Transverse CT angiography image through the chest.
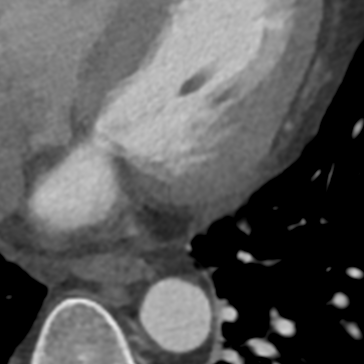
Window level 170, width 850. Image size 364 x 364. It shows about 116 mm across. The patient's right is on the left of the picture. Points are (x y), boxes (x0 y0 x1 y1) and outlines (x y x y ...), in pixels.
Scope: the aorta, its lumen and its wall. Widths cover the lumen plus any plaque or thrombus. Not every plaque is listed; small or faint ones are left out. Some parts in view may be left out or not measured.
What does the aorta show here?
Descending aorta outline (165 278 179 278 196 285 209 300 211 330 188 351 160 347 141 324 141 304 147 291): single lumen, without aneurysm or stenosis, 24 x 22 mm.